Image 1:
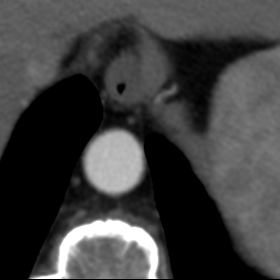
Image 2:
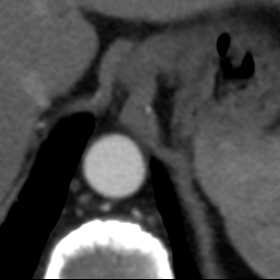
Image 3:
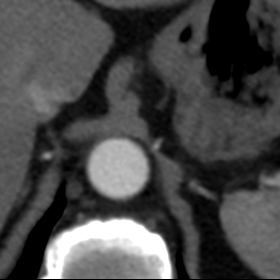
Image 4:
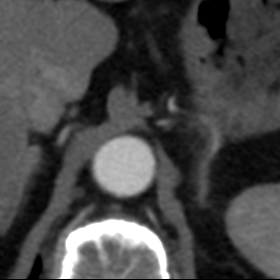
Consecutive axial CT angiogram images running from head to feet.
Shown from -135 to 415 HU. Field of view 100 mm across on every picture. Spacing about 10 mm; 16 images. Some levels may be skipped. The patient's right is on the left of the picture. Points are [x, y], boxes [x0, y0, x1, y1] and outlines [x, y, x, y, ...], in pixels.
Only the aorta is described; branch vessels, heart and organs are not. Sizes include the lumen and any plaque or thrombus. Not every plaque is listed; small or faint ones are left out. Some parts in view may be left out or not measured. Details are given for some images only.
Image 2. Aorta outline [107, 139, 127, 141, 135, 149, 141, 164, 141, 177, 137, 183, 119, 195, 99, 189, 87, 175, 87, 157]: unremarkable, 20 x 20 mm.
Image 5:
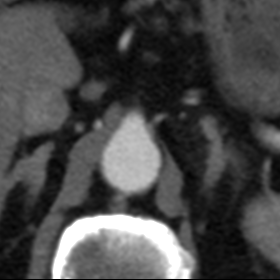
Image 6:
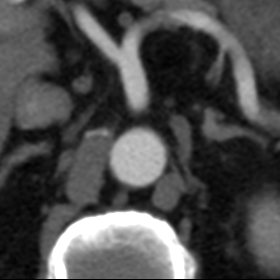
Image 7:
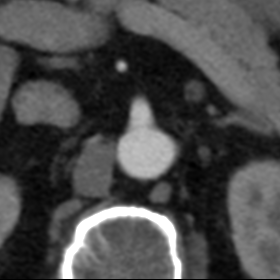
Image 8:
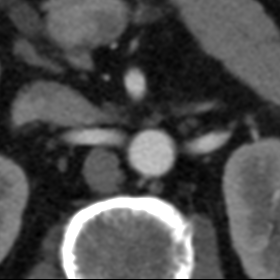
Image 6. Abdominal aorta outline [129, 134, 148, 134, 162, 148, 162, 166, 151, 180, 133, 183, 117, 173, 114, 149]: unremarkable, diameter about 18 mm.
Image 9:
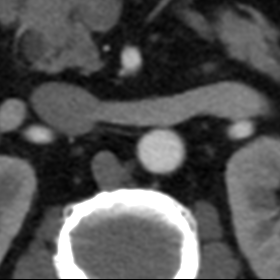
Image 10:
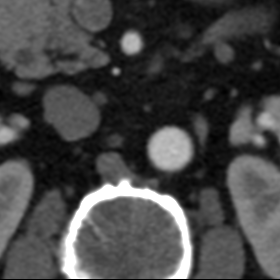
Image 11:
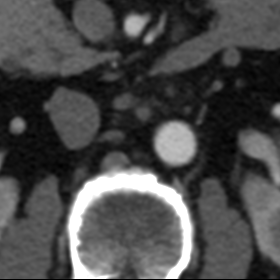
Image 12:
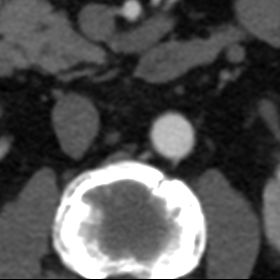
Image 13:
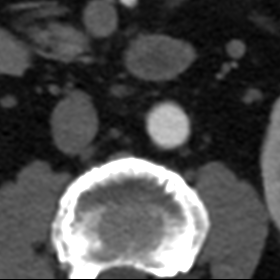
Image 11. Abdominal aorta outline [171, 124, 184, 126, 192, 135, 192, 152, 184, 161, 165, 159, 157, 147, 161, 132]: unremarkable, measuring 14 by 13 mm.
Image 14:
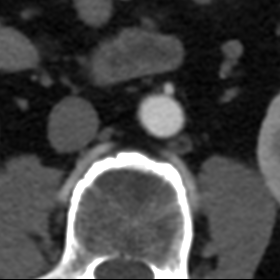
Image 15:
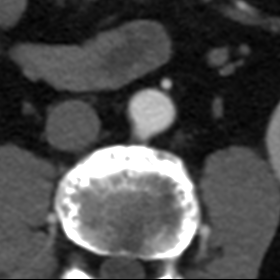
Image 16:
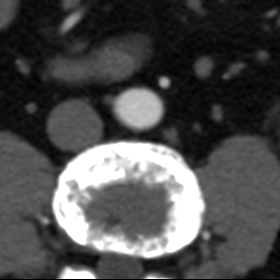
Image 15. Abdominal aorta outline [143, 92, 159, 92, 171, 106, 169, 121, 150, 133, 140, 131, 132, 115, 132, 103]: normal, diameter about 15 mm.
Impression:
Normal aorta on these images.